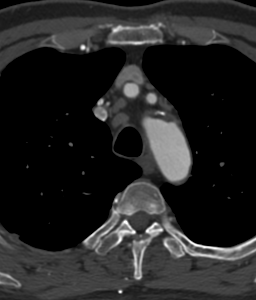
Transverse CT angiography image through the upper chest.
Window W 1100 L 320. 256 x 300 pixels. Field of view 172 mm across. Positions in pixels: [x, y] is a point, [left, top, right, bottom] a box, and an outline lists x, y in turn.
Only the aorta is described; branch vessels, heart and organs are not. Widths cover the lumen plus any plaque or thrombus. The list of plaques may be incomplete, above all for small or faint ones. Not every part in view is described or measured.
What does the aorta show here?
Aortic arch outline [150, 120, 158, 120, 167, 124, 172, 124, 182, 136, 188, 151, 189, 164, 186, 173, 181, 178, 170, 179, 164, 173, 152, 147, 148, 127, 148, 122]: single lumen, without aneurysm or stenosis, seen along its length, about 21 mm in width.